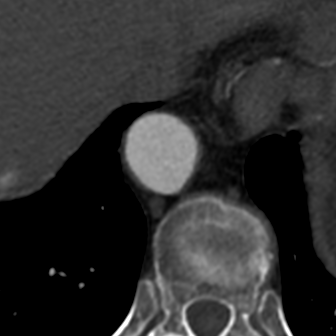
Transverse CT angiogram image through the aorta.
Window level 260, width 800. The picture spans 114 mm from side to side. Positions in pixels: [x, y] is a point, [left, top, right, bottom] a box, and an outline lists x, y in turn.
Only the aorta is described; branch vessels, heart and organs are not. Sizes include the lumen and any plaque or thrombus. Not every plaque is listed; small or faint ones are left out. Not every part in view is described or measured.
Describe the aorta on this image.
Aorta: outline [152, 114, 172, 116, 190, 131, 196, 142, 192, 168, 175, 191, 156, 191, 148, 187, 127, 160, 127, 135, 131, 127]
- finding: single lumen, without aneurysm or stenosis
- size: 27 x 23 mm
- patent lumen: near 340 HU